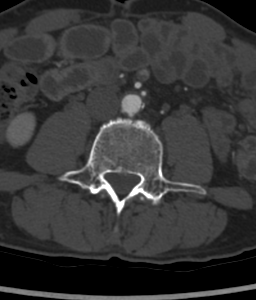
Transverse CT angiography image through the abdomen.
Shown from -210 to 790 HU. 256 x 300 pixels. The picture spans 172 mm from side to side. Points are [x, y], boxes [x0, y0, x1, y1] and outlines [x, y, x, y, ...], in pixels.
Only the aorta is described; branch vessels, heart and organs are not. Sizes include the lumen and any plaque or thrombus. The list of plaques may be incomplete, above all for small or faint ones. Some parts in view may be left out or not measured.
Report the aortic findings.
[{"segment": "abdominal aorta", "location": "[122, 95, 141, 113]", "finding": "not aneurysmal, dissected or narrowed", "size": "measuring 14 by 12 mm"}]